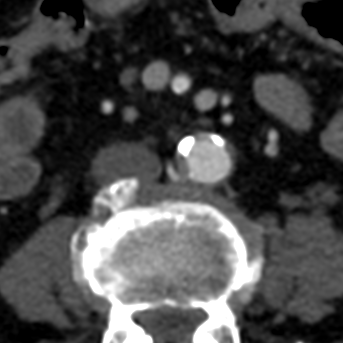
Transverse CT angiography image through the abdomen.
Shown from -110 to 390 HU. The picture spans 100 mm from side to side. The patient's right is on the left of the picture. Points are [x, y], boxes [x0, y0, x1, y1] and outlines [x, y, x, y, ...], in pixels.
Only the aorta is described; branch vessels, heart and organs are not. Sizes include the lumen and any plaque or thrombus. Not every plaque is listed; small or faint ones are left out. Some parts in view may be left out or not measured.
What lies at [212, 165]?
Patent lumen of the abdominal aorta.
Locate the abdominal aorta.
Outline [201, 134, 217, 134, 227, 144, 227, 169, 213, 181, 196, 179, 189, 162, 180, 154, 184, 139].
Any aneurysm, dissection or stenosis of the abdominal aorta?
Single lumen, without aneurysm or stenosis.
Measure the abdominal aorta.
Diameter about 14 mm.
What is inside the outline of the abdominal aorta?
Patent lumen: outline [204, 140, 222, 148, 227, 155, 227, 169, 213, 181, 196, 179, 189, 165, 196, 143]. Calcified plaque: [185, 145], on the right anterior side; [217, 140], along the left anterior wall.